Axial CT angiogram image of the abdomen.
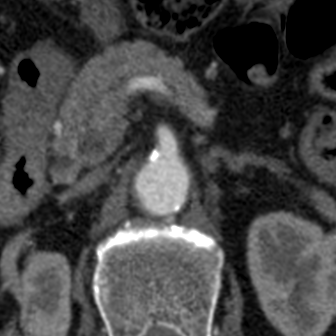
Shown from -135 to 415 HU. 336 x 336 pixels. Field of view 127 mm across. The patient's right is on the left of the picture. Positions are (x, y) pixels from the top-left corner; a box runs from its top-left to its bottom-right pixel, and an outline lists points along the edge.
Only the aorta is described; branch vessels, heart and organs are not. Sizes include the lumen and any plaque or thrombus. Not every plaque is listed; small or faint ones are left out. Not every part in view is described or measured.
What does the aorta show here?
Abdominal aorta (135, 151)-(187, 213): single lumen, without aneurysm or stenosis, measuring 24 by 20 mm. Patent lumen: near 260 HU. Calcified plaque: (155, 155), along the anterior wall.